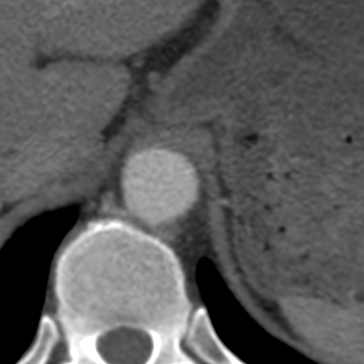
Transverse CT angiography image through the aorta.
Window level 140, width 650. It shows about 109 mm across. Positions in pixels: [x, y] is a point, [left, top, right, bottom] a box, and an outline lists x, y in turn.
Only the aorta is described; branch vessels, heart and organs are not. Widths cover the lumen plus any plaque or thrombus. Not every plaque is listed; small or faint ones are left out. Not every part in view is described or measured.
Aorta:
Aorta outline [148, 150, 178, 154, 192, 168, 194, 177, 194, 198, 188, 206, 158, 223, 149, 223, 135, 214, 126, 200, 128, 161]: normal, diameter about 21 mm. Lumen: about 220 HU.
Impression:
Normal aorta here.